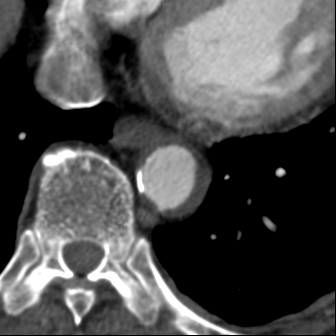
Transverse CT angiogram image through the chest.
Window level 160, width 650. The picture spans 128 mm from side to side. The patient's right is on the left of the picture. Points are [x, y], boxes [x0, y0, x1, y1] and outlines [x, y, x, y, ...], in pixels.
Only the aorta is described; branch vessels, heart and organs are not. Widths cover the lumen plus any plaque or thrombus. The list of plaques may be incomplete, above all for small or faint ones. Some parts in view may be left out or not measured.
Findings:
Descending aorta outline [169, 141, 192, 148, 204, 162, 207, 173, 200, 198, 187, 209, 175, 212, 160, 211, 150, 205, 136, 182, 143, 156, 156, 145]: not aneurysmal, dissected or narrowed, about 27 mm across. Patent lumen: [170, 181]. Non-calcified plaque or thrombus: [199, 185], on the left side. Calcified plaque: [140, 186], on the right side.
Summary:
No aneurysm, dissection or stenosis here. Atherosclerosis, with calcified and non-calcified wall material.